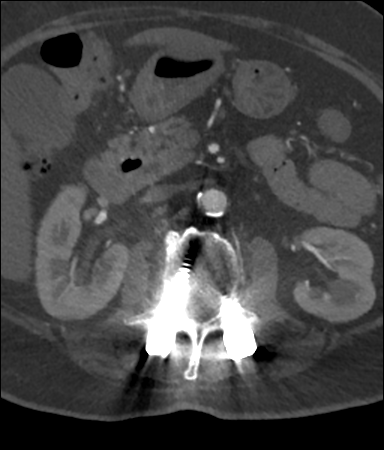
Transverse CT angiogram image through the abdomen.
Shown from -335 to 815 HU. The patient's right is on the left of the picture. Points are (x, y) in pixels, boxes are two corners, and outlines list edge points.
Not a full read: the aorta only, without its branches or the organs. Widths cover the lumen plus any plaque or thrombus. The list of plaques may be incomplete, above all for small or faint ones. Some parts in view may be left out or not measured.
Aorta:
Abdominal aorta (197, 186)-(228, 216): no aneurysm, dissection or stenosis. Wall calcification: (199, 195), along the right wall; (217, 214), along the posterior wall.
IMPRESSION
No aneurysm, dissection or stenosis here. Atherosclerosis, with calcified plaque.